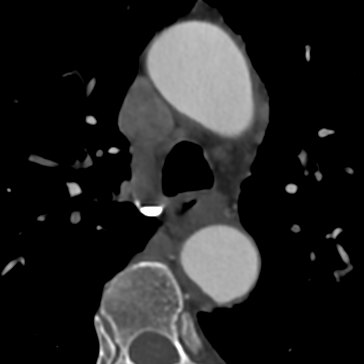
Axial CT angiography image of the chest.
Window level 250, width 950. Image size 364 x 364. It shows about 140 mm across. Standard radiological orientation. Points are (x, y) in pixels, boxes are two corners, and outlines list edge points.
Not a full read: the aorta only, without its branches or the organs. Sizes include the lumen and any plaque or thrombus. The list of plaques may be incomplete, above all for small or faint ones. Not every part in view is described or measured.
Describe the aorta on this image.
Ascending aorta: (148, 21)-(252, 134)
- finding: no dissection or stenosis seen; the true width is hard to judge on this cut
- size: about 34 mm wide, cut at a slant
- patent lumen: about 440 HU
Descending aorta: (180, 227)-(256, 301)
- finding: single lumen, without aneurysm or stenosis
- size: diameter about 29 mm
- patent lumen: near 420 HU